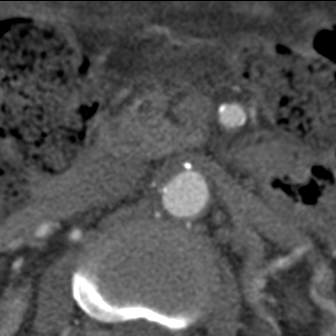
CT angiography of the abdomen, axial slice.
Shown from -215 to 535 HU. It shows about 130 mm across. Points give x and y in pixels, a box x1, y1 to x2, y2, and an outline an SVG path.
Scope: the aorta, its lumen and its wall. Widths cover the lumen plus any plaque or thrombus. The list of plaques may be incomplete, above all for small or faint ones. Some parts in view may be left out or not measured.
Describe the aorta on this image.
Abdominal aorta x1=159 y1=163 x2=206 y2=215: not aneurysmal, dissected or narrowed, 20 x 19 mm. Contrast-filled lumen: outline M183 172L185 175L196 172L206 183L205 204L192 215H174L162 201V196H166L169 189L168 183Z, near 300 HU. Non-calcified plaque or thrombus: (x=169, y=176), on the right anterior side. Calcified plaque: (x=187, y=165), along the anterior wall.